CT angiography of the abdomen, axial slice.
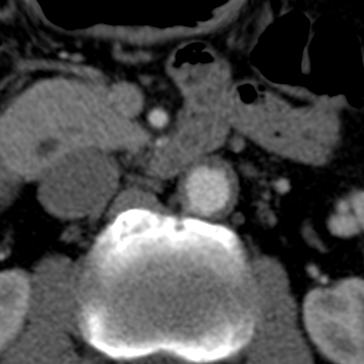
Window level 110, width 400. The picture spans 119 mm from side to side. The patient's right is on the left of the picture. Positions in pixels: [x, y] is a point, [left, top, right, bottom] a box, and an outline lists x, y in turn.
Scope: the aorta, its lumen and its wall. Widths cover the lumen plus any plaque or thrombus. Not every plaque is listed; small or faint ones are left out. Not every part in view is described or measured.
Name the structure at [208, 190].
Contrast-filled lumen of the abdominal aorta.
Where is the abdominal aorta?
[187, 167, 227, 214].
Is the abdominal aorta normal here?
No aneurysm, dissection or stenosis.
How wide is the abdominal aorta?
Measuring 16 by 13 mm.
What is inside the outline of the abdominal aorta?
Contrast-filled lumen: near 180 HU.